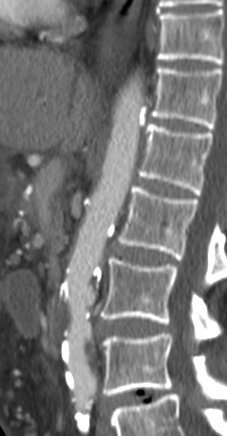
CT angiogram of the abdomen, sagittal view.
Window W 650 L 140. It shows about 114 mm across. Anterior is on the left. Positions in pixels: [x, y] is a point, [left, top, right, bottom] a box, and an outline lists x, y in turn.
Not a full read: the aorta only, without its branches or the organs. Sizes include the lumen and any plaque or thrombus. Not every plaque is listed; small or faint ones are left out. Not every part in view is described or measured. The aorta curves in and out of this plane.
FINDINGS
Aorta from the diaphragm to the abdominal part outline [132, 79, 141, 82, 146, 104, 141, 118, 145, 120, 125, 200, 106, 241, 89, 316, 97, 389, 92, 405, 75, 408, 57, 340, 59, 325, 53, 320, 59, 315, 60, 284, 86, 214, 84, 200, 99, 182, 116, 104]: single lumen, without aneurysm or stenosis, only partly in this plane. Non-calcified wall material: outline [63, 302, 67, 304, 70, 322, 63, 327, 63, 338, 60, 342, 57, 335, 59, 325, 53, 320, 59, 315, 57, 307]; outline [87, 344, 92, 349, 93, 358, 91, 360, 95, 364, 94, 368, 91, 368, 88, 362]. Calcified plaque: [64, 285]; [64, 354]; [69, 378]; [98, 272]; [111, 230]; [143, 110].
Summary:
No aneurysm, dissection or stenosis here. Calcified plaque and non-calcified plaque or thrombus.